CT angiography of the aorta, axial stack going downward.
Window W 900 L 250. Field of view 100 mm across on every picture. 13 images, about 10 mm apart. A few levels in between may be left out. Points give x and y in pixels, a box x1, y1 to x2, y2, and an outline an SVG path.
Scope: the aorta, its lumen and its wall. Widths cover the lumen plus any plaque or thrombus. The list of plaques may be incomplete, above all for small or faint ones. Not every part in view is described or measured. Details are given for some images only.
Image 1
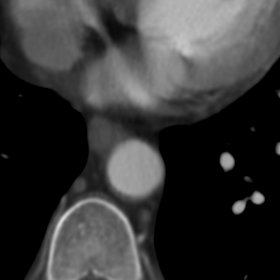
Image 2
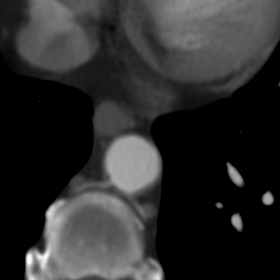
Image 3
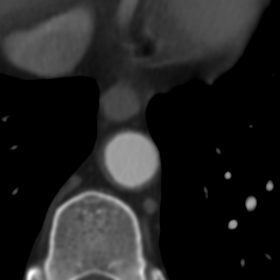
Image 1. Descending thoracic aorta outline M125 141L144 143L158 156L162 166L160 181L143 196L123 194L108 177V160L114 149Z: not aneurysmal, dissected or narrowed, measuring 20 by 19 mm.
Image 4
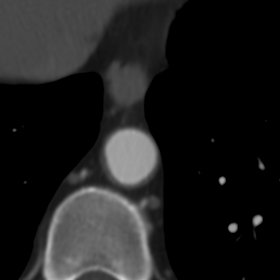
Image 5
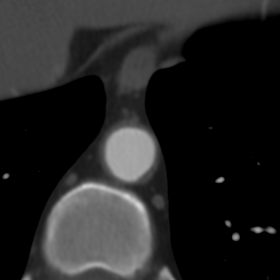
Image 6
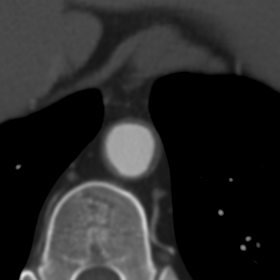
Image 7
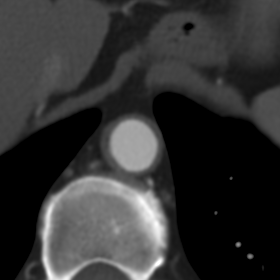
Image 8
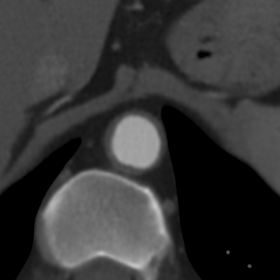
Image 5. Descending thoracic aorta outline M120 128L145 130L154 143V160L135 181L116 177L104 160L106 140Z: single lumen, without aneurysm or stenosis, about 19 mm across.
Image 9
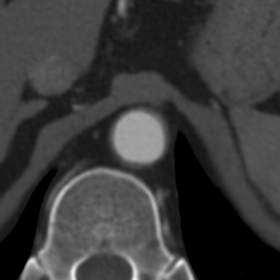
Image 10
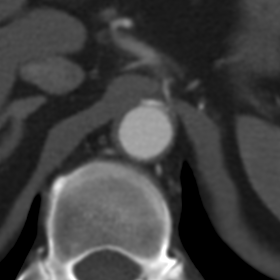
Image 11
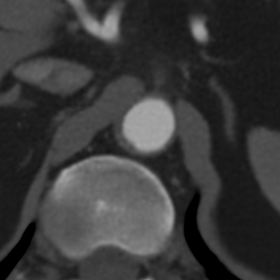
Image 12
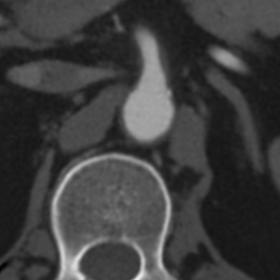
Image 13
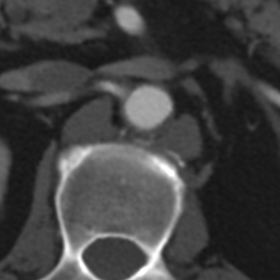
Image 9. Aorta outline M131 111H144L162 125L163 149L153 161H126L114 147L117 121Z: single lumen, without aneurysm or stenosis, diameter about 19 mm.
Impression:
No aneurysm, dissection or stenosis on these images.